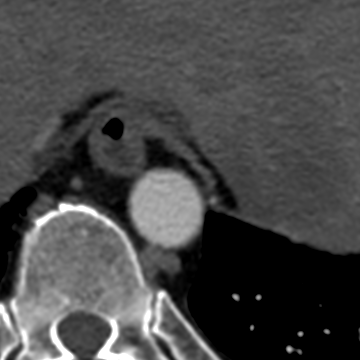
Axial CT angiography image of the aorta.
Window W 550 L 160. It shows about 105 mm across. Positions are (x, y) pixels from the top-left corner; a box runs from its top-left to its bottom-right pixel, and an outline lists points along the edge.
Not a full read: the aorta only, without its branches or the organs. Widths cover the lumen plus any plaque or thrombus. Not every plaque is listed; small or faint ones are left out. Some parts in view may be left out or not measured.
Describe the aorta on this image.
Aorta: outline (149, 174) (176, 174) (196, 194) (198, 221) (184, 240) (153, 240) (137, 226) (132, 216) (132, 198)
- finding: no aneurysm, dissection or stenosis
- size: about 20 mm across
- contrast-filled lumen: about 240 HU